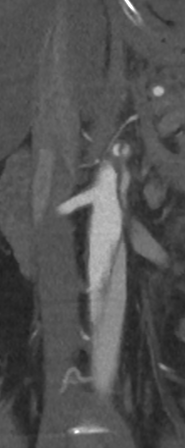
Coronal CT angiogram reformat of the abdominal aorta.
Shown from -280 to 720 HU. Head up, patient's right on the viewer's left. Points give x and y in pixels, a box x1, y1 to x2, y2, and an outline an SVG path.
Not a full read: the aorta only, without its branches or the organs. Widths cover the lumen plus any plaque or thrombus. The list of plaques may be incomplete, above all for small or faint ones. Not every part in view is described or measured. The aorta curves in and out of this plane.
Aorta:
Abdominal aorta outline M105 162L129 178L119 192L124 196L119 206L124 300L118 345L108 383L98 384L88 290L93 206L82 202L83 193L94 186Z: part of a dissection that this cut does not show well, cut off-center by this plane. True lumen: outline M107 163L116 174L121 229L110 253L108 274L101 278L94 313L88 290L93 205L83 202V193L94 186L97 175Z, about 410 HU. False lumen: (x=107, y=341); (x=125, y=180).
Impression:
Dissection of the abdominal aorta is only partly shown here.